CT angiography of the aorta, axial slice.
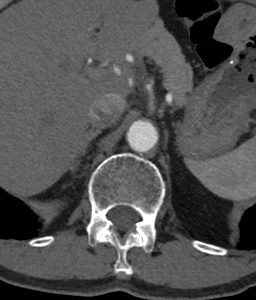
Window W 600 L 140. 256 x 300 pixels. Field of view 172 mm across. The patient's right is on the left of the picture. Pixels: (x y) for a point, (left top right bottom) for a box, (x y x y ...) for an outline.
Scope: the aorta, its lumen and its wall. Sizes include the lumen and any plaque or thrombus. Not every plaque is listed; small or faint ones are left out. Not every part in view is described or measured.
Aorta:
Aorta outline (138 121 149 123 156 132 155 142 146 150 135 149 128 139 129 129): no aneurysm, dissection or stenosis, measuring 20 by 19 mm. Lumen: near 300 HU.
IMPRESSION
No aneurysm, dissection or stenosis here.